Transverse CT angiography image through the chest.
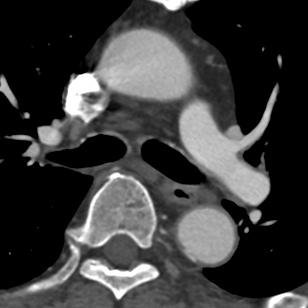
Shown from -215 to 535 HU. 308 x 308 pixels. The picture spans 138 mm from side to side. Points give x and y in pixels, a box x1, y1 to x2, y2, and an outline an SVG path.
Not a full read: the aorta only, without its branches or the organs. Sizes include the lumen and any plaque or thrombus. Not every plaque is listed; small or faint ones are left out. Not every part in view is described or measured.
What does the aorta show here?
[{"segment": "ascending aorta", "location": "x1=101 y1=30 x2=191 y2=99", "finding": "single lumen, without aneurysm or stenosis", "size": "about 31 mm wide, cut at a slant"},
{"segment": "descending aorta", "location": "x1=174 y1=206 x2=235 y2=265", "finding": "single lumen, without aneurysm or stenosis", "size": "diameter about 27 mm"}]